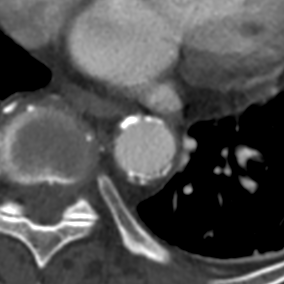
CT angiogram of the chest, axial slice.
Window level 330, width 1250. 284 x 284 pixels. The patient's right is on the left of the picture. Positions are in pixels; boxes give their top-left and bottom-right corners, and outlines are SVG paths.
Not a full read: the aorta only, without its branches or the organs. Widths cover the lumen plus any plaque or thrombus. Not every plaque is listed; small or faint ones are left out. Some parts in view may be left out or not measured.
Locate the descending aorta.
x1=111 y1=116 x2=182 y2=186.
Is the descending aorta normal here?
Single lumen, without aneurysm or stenosis.
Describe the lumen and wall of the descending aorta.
Patent lumen: outline M142 123L166 128L172 137V154L156 172L126 169L116 156L121 134Z, about 490 HU. Wall calcification: (x=130, y=120), along the anterior wall; (x=131, y=173), on the posterior side.